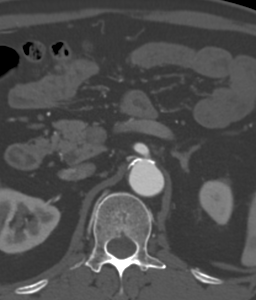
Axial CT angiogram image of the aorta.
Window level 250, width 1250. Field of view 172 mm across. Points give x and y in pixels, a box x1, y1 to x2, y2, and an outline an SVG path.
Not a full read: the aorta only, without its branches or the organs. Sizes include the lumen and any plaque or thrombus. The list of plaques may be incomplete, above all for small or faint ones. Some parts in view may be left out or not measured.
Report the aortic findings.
Aorta x1=129 y1=160 x2=163 y2=195: single lumen, without aneurysm or stenosis, short axis about 22 mm (oblique cut). Contrast-filled lumen: about 520 HU.